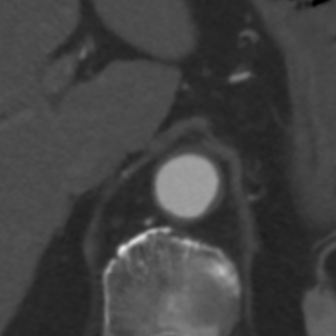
CT angiography of the aorta, axial slice.
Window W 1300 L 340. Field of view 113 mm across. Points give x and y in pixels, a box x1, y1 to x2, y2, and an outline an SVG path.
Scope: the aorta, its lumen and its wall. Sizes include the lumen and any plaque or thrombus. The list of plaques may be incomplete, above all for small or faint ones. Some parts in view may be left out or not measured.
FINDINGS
Aorta x1=155 y1=154 x2=217 y2=217: single lumen, without aneurysm or stenosis, diameter about 22 mm. Lumen: near 480 HU.
IMPRESSION
No aneurysm, dissection or stenosis here.